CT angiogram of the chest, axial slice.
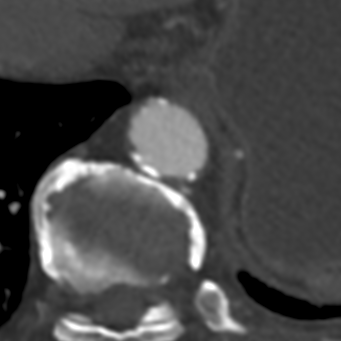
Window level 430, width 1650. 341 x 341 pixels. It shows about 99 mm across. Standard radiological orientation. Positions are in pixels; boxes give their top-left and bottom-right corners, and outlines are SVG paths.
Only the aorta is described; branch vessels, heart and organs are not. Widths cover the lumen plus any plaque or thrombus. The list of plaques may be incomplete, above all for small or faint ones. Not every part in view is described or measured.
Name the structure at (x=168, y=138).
Patent lumen of the descending aorta.
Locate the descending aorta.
Outline M148 96H167L202 131L206 157L192 180L148 176L129 157L131 120L136 106Z.
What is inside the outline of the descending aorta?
Patent lumen: about 610 HU. Calcified plaque: (x=151, y=171), along the right posterior wall; (x=191, y=175), along the left posterior wall.
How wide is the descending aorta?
Measuring 26 by 22 mm.
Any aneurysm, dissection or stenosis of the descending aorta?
Not aneurysmal, dissected or narrowed.